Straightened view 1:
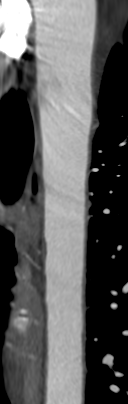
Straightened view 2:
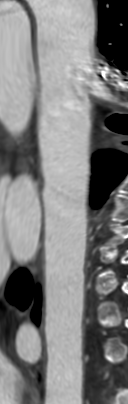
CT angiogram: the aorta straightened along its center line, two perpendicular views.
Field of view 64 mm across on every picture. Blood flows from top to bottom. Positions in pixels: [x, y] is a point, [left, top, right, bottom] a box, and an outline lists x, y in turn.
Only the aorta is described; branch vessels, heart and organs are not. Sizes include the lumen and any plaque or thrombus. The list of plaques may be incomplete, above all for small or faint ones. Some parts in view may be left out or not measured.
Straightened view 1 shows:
Aorta from the ascending part to the descending thoracic part [32, 0, 95, 403]: single lumen, without aneurysm or stenosis, greatest width here about 28 mm.
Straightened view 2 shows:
Aorta from the ascending part to the descending thoracic part [30, 0, 99, 403]: single lumen, without aneurysm or stenosis, up to about 28 mm wide on this picture.
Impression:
No aneurysm, dissection or stenosis here.